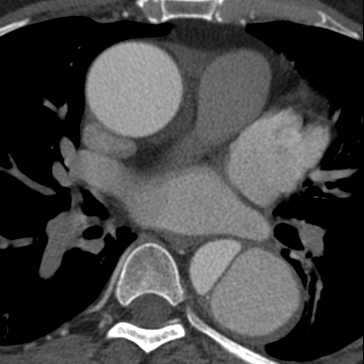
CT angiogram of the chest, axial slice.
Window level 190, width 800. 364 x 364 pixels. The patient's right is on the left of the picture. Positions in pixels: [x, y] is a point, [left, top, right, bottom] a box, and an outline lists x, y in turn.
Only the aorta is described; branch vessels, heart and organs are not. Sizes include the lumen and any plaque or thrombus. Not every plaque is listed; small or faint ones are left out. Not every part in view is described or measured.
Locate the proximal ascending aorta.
[87, 42, 181, 137].
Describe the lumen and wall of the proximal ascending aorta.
Patent lumen: near 290 HU.
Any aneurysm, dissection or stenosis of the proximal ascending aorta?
No dissection or stenosis seen.
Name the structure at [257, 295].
False lumen of the descending aorta.
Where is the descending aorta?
[189, 238, 300, 340].
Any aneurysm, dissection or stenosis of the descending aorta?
Dissection, with two lumens.
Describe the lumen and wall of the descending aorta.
True lumen: outline [225, 238, 240, 242, 241, 247, 237, 258, 230, 268, 225, 270, 225, 276, 216, 282, 217, 289, 214, 292, 208, 292, 212, 295, 208, 299, 206, 294, 199, 294, 192, 284, 189, 273, 191, 259, 200, 247], along the right anterior wall, about 300 HU. False lumen: outline [254, 247, 272, 253, 290, 268, 298, 289, 298, 305, 293, 314, 275, 330, 265, 335, 250, 336, 224, 327, 210, 312, 212, 307, 210, 300, 239, 254], on the left posterior side, about 220 HU. Non-calcified plaque or thrombus: [280, 330], on the left posterior side, near 40 HU.